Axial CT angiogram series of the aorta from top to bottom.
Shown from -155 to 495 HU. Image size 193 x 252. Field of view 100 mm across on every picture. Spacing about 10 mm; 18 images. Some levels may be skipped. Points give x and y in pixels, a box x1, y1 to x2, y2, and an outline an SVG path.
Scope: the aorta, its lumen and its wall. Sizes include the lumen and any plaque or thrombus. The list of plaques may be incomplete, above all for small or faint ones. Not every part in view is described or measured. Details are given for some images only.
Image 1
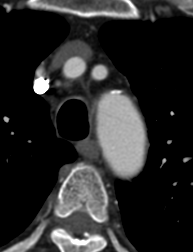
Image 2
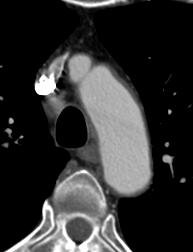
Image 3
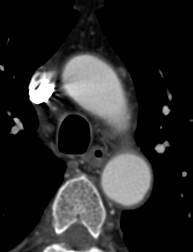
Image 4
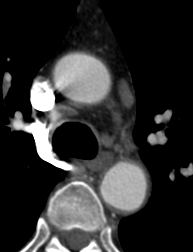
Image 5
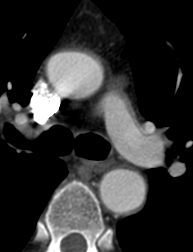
Image 5. Ascending aorta x1=46 y1=52 x2=102 y2=96: single lumen, without aneurysm or stenosis, about 23 mm wide, cut at a slant. Descending thoracic aorta x1=100 y1=169 x2=145 y2=211: single lumen, without aneurysm or stenosis, 24 x 22 mm.
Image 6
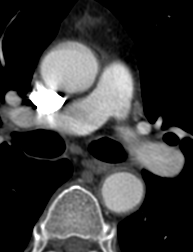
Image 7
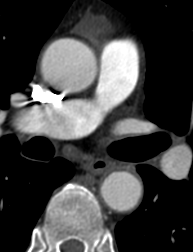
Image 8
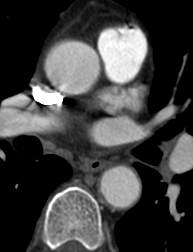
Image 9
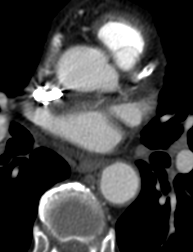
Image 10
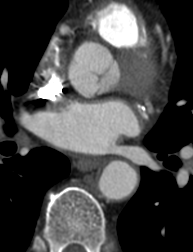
Image 9. Descending thoracic aorta x1=100 y1=163 x2=138 y2=202: single lumen, without aneurysm or stenosis, measuring 21 by 20 mm.
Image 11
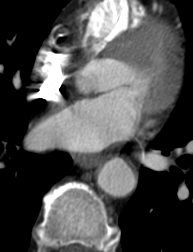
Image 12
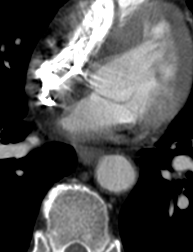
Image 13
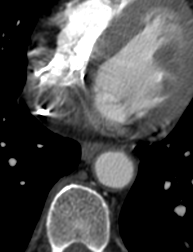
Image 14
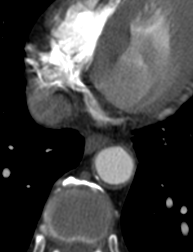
Image 12. Descending thoracic aorta x1=98 y1=156 x2=133 y2=190: no aneurysm, dissection or stenosis, 19 x 18 mm.
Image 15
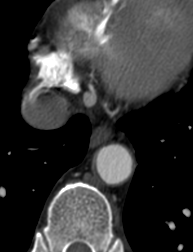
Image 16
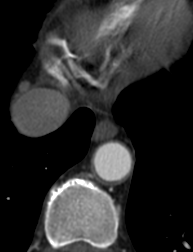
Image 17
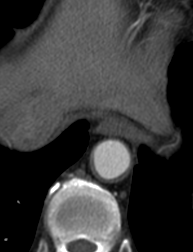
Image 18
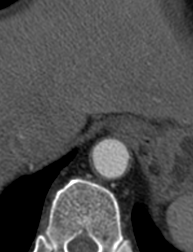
Image 18. Aorta x1=94 y1=140 x2=126 y2=176: single lumen, without aneurysm or stenosis, measuring 20 by 17 mm.
IMPRESSION
No aneurysm, dissection or stenosis on these images. Atherosclerosis, with aortic wall calcification.